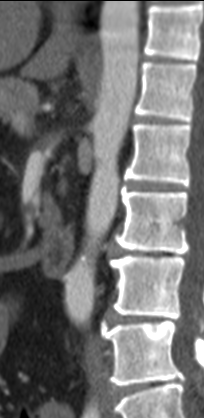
CT angiogram of the abdomen, sagittal view.
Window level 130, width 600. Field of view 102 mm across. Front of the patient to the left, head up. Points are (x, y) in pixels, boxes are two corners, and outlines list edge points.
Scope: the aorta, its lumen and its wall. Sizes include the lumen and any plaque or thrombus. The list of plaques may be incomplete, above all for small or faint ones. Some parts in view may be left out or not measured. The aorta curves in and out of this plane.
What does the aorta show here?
Aorta from the descending thoracic part to the abdominal part: outline (106, 1) (136, 1) (137, 75) (126, 128) (115, 155) (119, 182) (114, 214) (103, 235) (91, 237) (87, 210) (97, 168) (91, 123) (97, 111) (98, 90) (102, 88) (103, 50) (99, 33)
- finding: single lumen, without aneurysm or stenosis
- size: greatest width here about 18 mm
Abdominal aorta: (65, 252)-(96, 323)
- finding: single lumen, without aneurysm or stenosis
- size: up to about 14 mm wide on this picture